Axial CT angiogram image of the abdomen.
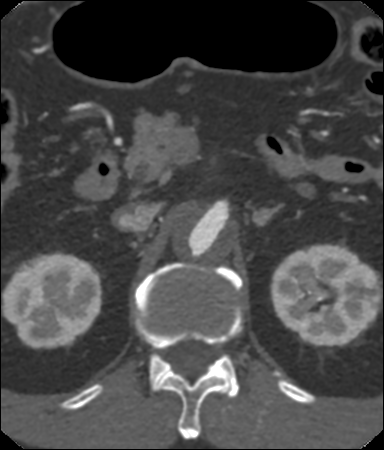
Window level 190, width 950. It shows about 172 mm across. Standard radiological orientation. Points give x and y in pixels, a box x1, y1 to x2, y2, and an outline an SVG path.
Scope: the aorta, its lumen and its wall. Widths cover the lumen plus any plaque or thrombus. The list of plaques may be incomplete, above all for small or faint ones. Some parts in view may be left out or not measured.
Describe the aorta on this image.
Abdominal aorta: outline M212 207H222L227 212V251L212 266L192 267L183 263L174 254L171 231L185 213Z
- finding: non-enhancing thickening of the wall that narrows the lumen
- size: measuring 29 by 26 mm
- lumen: (x=206, y=231), on the left anterior side, 40% of the cross-section
- wall thickening: (x=181, y=236), about 50 HU